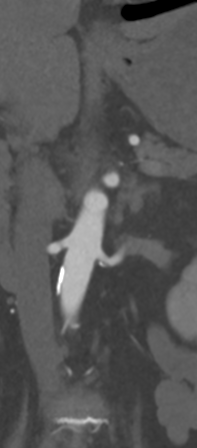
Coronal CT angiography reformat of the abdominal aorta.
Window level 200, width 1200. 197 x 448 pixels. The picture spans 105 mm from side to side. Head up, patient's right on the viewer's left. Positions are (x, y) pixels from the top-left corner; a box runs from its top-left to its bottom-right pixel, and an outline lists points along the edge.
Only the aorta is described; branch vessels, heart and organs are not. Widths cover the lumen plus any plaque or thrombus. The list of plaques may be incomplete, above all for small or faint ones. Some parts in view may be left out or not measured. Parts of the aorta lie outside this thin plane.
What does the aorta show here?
[{"segment": "abdominal aorta", "location": "outline (90, 190) (103, 193) (107, 200) (103, 214) (100, 244) (105, 257) (99, 259) (101, 264) (92, 267) (83, 296) (73, 317) (75, 325) (71, 325) (67, 322) (62, 309) (61, 296) (57, 294) (60, 267) (63, 265) (67, 252) (61, 242) (72, 231) (84, 206) (84, 197)", "finding": "single lumen, without aneurysm or stenosis", "size": "up to about 18 mm wide on this picture", "calcified plaque": "(62, 272)"}]